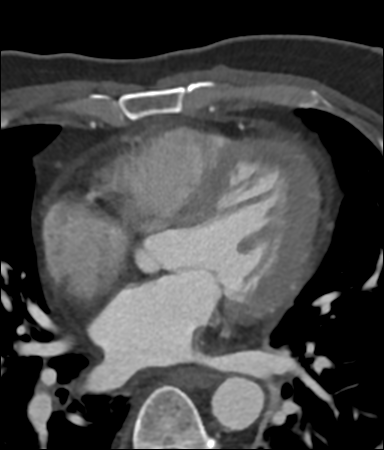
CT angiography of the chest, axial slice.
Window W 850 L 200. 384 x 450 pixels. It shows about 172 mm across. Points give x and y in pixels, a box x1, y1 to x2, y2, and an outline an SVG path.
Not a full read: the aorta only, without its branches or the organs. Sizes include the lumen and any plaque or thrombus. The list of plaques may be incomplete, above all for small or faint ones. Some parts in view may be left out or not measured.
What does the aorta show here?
Proximal ascending aorta (x=152, y=255): no dissection or stenosis seen.
Descending aorta outline M228 377H244L256 383L263 392V407L260 413L242 429H226L212 412V396Z: not aneurysmal, dissected or narrowed, measuring 25 by 22 mm.